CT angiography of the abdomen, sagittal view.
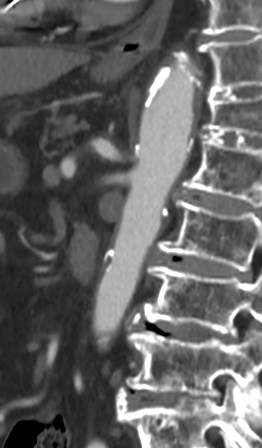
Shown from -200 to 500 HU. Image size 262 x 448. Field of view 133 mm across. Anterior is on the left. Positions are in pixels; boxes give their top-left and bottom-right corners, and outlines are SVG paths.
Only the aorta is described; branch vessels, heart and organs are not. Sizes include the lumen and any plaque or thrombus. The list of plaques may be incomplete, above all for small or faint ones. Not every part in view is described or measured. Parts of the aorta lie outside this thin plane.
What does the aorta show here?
Aorta from the diaphragm to the abdominal part outline M177 50L188 55L198 80L187 134L192 143L167 188L162 203L166 216L138 267L124 309L114 327L100 330L97 306L105 257L113 248L132 192L131 176L139 164L135 147L141 141L149 89L161 67L175 66Z: single lumen, without aneurysm or stenosis, greatest width here about 24 mm. Non-calcified wall material: (x=161, y=221); (x=195, y=94). Wall calcification: (x=108, y=270); (x=111, y=252); (x=137, y=147); (x=158, y=80); (x=165, y=212); (x=182, y=55).